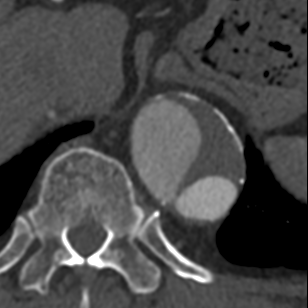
Transverse CT angiography image through the aorta.
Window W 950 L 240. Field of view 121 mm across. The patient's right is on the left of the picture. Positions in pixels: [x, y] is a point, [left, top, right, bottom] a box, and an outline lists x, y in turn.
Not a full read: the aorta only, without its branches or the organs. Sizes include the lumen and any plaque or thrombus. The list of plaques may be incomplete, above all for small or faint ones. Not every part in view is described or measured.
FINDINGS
Aorta [133, 93, 244, 220]: dissected, with a true and a false lumen, short axis about 41 mm (oblique cut). True lumen: outline [204, 177, 228, 178, 236, 187, 236, 195, 229, 207, 215, 220, 186, 218, 175, 207, 174, 199, 189, 185], on the left posterior side. False lumen: [165, 143], along the right wall, near 210 HU. Non-calcified wall material: [170, 206], on the posterior side; outline [169, 93, 176, 93, 181, 100, 199, 105, 205, 101, 214, 106, 210, 111, 222, 122, 238, 157, 244, 158, 244, 175, 235, 183, 228, 177, 204, 176, 186, 184, 187, 174, 199, 157, 201, 134, 186, 108, 164, 99], on the left anterior side.
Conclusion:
Dissection of the aorta.